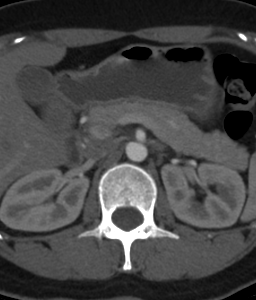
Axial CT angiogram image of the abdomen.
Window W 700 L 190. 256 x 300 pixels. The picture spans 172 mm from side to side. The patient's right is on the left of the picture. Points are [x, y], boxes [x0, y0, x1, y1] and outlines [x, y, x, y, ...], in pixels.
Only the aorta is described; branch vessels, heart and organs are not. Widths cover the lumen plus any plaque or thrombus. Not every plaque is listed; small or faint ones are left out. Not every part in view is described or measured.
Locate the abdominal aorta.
[127, 143, 145, 160].
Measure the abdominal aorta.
Measuring 14 by 12 mm.
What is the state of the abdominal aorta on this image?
Normal.
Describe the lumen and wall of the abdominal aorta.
Lumen: about 280 HU.